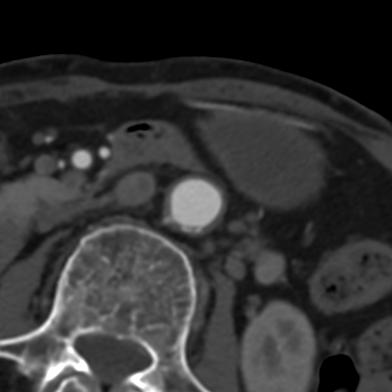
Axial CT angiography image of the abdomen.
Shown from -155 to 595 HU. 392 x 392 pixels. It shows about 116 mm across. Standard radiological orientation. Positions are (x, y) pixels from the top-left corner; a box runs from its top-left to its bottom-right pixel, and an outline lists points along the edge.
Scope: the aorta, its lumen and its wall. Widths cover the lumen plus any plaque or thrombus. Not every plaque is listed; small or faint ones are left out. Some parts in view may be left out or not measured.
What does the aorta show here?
[{"segment": "abdominal aorta", "location": "outline (184, 182) (208, 184) (219, 198) (217, 212) (200, 233) (185, 233) (173, 214) (173, 193)", "finding": "not aneurysmal, dissected or narrowed", "size": "diameter about 15 mm"}]